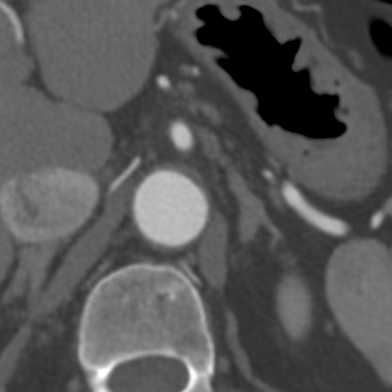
Transverse CT angiography image through the aorta.
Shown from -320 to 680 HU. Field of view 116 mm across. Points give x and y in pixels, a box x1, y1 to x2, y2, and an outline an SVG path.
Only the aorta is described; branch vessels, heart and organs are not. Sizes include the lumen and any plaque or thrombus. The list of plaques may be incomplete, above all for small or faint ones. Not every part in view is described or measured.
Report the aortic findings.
Aorta outline M163 165H186L209 188L207 220L181 246H163L147 239L133 218L135 189Z: single lumen, without aneurysm or stenosis, diameter about 24 mm. Non-calcified wall material: outline M177 165L195 170L207 188L203 190L177 171Z, on the left anterior side, about 50 HU.